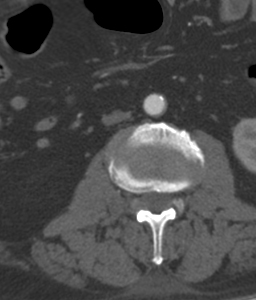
Transverse CT angiography image through the abdomen.
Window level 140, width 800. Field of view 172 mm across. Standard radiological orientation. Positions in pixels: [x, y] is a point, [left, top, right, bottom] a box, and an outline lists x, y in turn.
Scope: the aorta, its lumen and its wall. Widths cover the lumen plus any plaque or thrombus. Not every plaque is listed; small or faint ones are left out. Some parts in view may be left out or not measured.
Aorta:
Abdominal aorta outline [149, 96, 161, 96, 163, 98, 163, 106, 159, 112, 151, 113, 145, 108, 146, 99]: not aneurysmal, dissected or narrowed, 14 x 12 mm. Patent lumen: near 300 HU. Calcified plaque: [161, 98], along the left anterior wall.
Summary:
No aneurysm, dissection or stenosis here. Atherosclerosis, with calcified plaque.